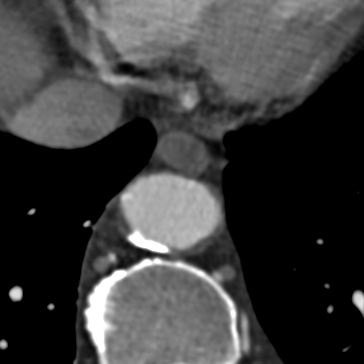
CT angiography of the chest, axial slice.
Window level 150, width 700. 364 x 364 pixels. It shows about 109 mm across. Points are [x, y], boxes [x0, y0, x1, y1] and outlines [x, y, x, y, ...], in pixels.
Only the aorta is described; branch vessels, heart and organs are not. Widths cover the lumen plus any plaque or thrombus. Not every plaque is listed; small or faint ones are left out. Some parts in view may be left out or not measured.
Aorta:
Descending thoracic aorta [120, 165, 227, 253]: single lumen, without aneurysm or stenosis, about 27 mm wide, cut at a slant. Patent lumen: outline [152, 176, 174, 176, 201, 185, 218, 210, 211, 230, 195, 242, 177, 247, 134, 226, 123, 206, 129, 188], near 270 HU. Non-calcified plaque or thrombus: [126, 224], on the right side; outline [152, 165, 195, 167, 222, 188, 227, 199, 227, 221, 206, 249, 184, 251, 216, 224, 219, 210, 214, 199, 202, 184, 192, 179, 175, 175, 152, 175, 138, 180, 135, 177, 141, 169], along the left anterior wall. Calcified plaque: [152, 246], along the right posterior wall.
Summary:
No aneurysm, dissection or stenosis here. Atherosclerosis, with calcified and non-calcified wall material.